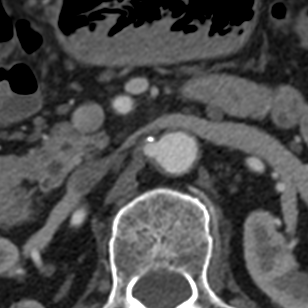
Axial CT angiogram image of the abdomen.
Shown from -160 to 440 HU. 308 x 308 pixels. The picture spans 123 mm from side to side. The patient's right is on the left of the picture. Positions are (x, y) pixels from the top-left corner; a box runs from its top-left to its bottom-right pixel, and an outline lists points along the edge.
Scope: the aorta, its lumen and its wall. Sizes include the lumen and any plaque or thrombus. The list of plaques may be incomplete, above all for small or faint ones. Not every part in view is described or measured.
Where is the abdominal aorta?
(152, 133)-(195, 171).
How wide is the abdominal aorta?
Diameter about 16 mm.
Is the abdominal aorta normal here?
Single lumen, without aneurysm or stenosis.
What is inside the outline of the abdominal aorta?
Patent lumen: near 250 HU.